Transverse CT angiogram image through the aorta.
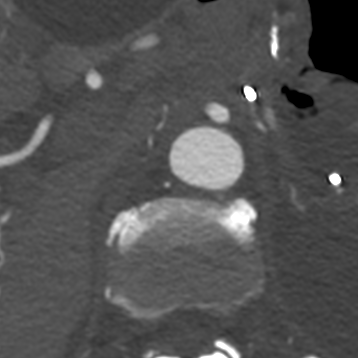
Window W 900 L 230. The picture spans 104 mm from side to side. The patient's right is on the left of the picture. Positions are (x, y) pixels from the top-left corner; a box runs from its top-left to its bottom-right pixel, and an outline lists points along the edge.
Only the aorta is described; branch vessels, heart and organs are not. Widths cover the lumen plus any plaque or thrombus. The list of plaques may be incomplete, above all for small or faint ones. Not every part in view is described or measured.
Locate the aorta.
(171, 127)-(241, 188).
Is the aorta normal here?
Not aneurysmal, dissected or narrowed.
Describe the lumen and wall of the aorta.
Contrast-filled lumen: near 430 HU.
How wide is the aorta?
Measuring 21 by 18 mm.